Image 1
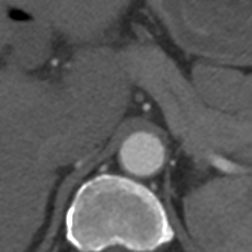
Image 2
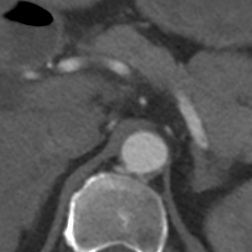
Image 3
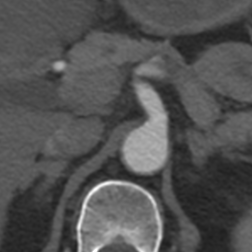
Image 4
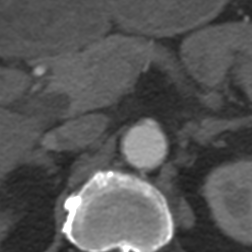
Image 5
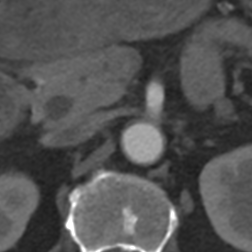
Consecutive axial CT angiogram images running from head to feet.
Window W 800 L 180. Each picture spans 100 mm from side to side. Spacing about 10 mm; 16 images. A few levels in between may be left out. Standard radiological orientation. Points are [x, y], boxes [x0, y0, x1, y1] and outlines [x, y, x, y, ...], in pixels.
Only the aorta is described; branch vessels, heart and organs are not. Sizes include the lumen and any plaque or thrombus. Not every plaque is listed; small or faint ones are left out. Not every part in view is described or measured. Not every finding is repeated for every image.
Image 2. Aorta outline [138, 133, 149, 133, 164, 145, 166, 156, 159, 167, 145, 172, 130, 171, 126, 167, 124, 143]: not aneurysmal, dissected or narrowed, 18 x 16 mm.
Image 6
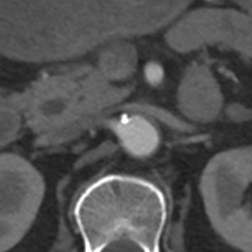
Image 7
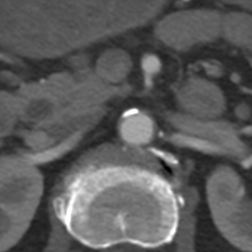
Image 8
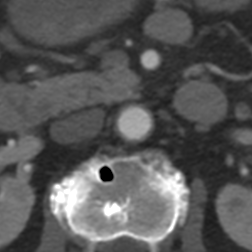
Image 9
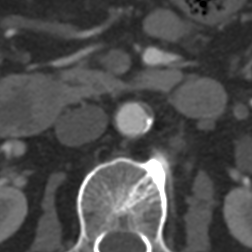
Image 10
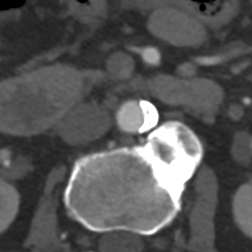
Image 9. Abdominal aorta outline [126, 104, 145, 104, 150, 109, 150, 125, 145, 132, 126, 133, 118, 125, 118, 114]: single lumen, without aneurysm or stenosis, measuring 14 by 12 mm. Patent lumen: [131, 119]. Non-calcified wall material: [146, 110], on the left anterior side. Wall calcification: [149, 122], on the left side.
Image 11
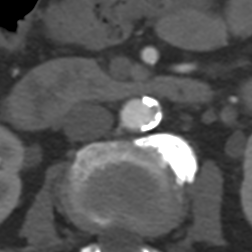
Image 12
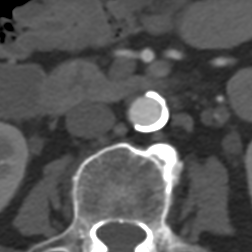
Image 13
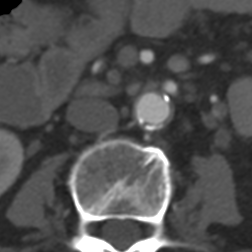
Image 12. Abdominal aorta outline [148, 91, 155, 91, 164, 99, 167, 118, 159, 130, 140, 132, 129, 118, 129, 110]: single lumen, without aneurysm or stenosis, about 16 mm across. Patent lumen: [143, 111]. Wall calcification: [162, 121].
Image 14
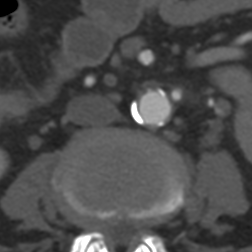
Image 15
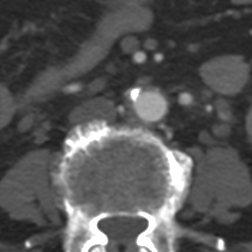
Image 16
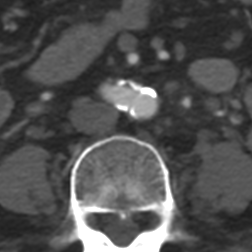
Image 15. Abdominal aorta outline [138, 92, 155, 92, 164, 99, 166, 109, 157, 120, 147, 120, 136, 111, 134, 96]: not aneurysmal, dissected or narrowed, 14 x 11 mm. Wall calcification: [135, 95], on the right anterior side.
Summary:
No aneurysm, dissection or stenosis on these images. Atherosclerosis, with calcified plaque and non-calcified plaque or thrombus.